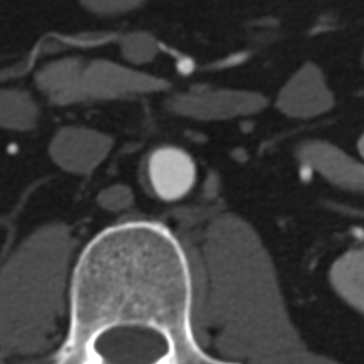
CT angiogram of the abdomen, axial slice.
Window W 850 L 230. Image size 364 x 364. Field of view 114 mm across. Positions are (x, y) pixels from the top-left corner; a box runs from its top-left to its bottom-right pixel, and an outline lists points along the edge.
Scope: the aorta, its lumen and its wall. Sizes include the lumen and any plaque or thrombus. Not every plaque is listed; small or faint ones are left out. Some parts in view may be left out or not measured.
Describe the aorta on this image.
Abdominal aorta (143, 148)-(192, 197): single lumen, without aneurysm or stenosis, diameter about 16 mm. Non-calcified wall material: (147, 179), along the right wall.